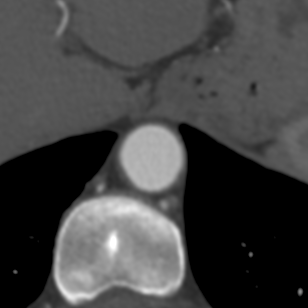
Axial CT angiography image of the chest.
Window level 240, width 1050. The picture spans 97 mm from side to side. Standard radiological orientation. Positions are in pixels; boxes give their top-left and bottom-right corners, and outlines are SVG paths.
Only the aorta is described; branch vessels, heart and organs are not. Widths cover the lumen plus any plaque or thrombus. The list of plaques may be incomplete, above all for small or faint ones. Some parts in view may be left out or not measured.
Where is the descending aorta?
x1=116 y1=126 x2=186 y2=193.
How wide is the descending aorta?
Diameter about 22 mm.
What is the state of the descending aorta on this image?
No aneurysm, dissection or stenosis.
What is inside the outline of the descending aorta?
Patent lumen: near 440 HU. Non-calcified plaque or thrombus: (x=120, y=171), on the right posterior side.